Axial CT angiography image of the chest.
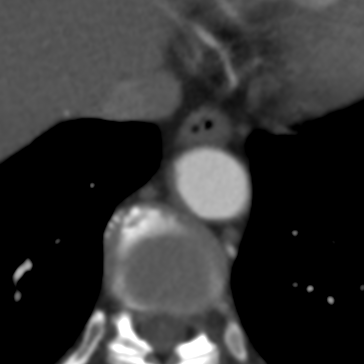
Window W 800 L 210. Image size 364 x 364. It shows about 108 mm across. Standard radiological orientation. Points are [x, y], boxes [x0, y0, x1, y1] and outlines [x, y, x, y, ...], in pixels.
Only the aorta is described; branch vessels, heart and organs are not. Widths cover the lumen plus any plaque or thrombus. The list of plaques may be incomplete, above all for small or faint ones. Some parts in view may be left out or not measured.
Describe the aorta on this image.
Descending aorta: [178, 150, 245, 217]
- finding: no aneurysm, dissection or stenosis
- size: 23 x 19 mm
- patent lumen: about 370 HU